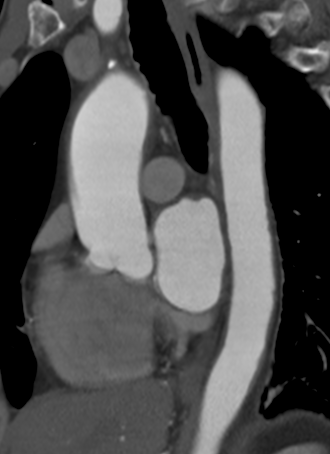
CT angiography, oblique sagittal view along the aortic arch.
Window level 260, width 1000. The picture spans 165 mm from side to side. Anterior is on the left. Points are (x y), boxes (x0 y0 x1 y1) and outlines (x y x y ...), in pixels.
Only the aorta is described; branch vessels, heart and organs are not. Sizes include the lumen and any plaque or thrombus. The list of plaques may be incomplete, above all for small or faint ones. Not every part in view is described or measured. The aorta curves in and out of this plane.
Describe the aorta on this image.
Ascending aorta (69 61 147 223): slightly wide (borderline), with no dissection or stenosis, greatest width here about 36 mm.
Aorta from the descending thoracic part to the diaphragm outline (223 71 240 76 254 94 260 109 264 196 274 252 271 260 275 310 268 326 266 350 258 360 235 415 219 439 216 453 193 453 206 384 219 352 232 295 231 248 220 177 217 84): no aneurysm, dissection or stenosis, up to about 22 mm wide on this picture.